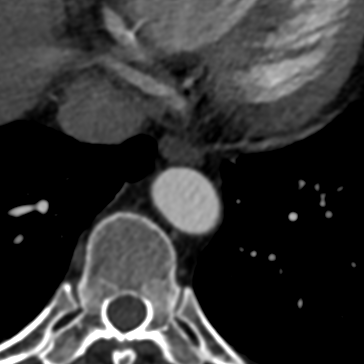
Transverse CT angiography image through the chest.
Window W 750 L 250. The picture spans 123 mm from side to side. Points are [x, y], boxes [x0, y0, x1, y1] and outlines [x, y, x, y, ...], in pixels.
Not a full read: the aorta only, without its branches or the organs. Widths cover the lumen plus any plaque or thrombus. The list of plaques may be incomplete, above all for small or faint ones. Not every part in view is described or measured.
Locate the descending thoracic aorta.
Outline [167, 169, 192, 169, 211, 185, 217, 196, 217, 217, 207, 231, 183, 231, 155, 205, 153, 183].
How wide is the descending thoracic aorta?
Short axis about 19 mm (oblique cut).
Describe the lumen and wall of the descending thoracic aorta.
Lumen: near 360 HU.
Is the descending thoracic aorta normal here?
Not aneurysmal, dissected or narrowed.